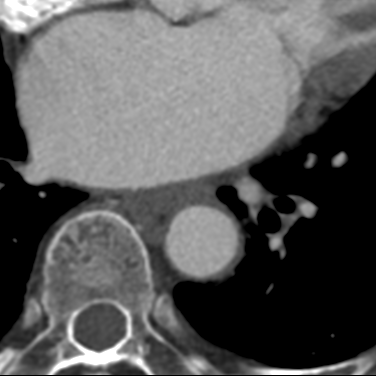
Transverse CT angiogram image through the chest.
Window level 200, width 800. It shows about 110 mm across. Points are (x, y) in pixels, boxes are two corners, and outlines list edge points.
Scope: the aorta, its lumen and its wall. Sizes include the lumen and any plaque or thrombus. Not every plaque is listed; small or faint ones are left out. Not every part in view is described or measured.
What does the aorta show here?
Descending aorta (168, 206)-(243, 281): no aneurysm, dissection or stenosis, measuring 23 by 22 mm. Lumen: (198, 240), about 310 HU.